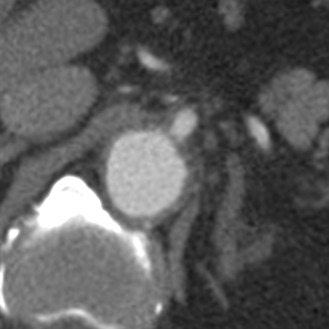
Transverse CT angiography image through the aorta.
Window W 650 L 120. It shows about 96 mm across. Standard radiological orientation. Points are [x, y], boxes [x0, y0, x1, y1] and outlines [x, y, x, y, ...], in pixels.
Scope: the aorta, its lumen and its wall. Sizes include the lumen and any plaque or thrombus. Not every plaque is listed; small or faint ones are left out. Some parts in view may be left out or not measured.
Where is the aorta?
[109, 133, 183, 214].
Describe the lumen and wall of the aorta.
Patent lumen: near 270 HU.
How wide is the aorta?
Diameter about 23 mm.
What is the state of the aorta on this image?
No aneurysm, dissection or stenosis.